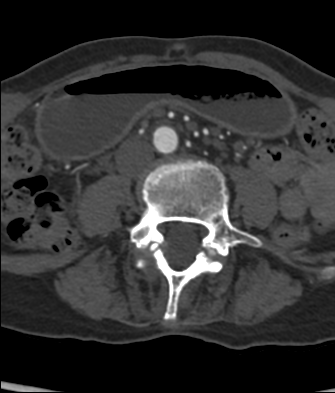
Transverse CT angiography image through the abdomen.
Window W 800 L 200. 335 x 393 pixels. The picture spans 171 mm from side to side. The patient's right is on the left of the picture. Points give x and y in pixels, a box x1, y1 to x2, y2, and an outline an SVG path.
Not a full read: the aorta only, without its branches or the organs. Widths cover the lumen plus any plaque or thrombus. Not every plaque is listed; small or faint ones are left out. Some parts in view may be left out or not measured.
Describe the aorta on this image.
Abdominal aorta: outline M160 127H168L176 134V146L172 151L162 152L153 143V134Z
- finding: no aneurysm, dissection or stenosis
- size: about 13 mm across